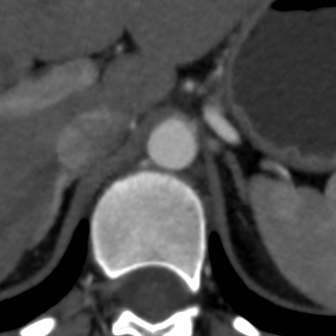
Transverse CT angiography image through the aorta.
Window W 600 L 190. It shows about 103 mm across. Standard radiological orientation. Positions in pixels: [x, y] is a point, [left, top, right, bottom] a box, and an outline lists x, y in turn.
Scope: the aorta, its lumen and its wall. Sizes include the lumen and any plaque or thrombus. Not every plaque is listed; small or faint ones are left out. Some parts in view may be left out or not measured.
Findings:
Aorta [149, 120, 194, 167]: no aneurysm, dissection or stenosis, diameter about 14 mm.
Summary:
No aneurysm, dissection or stenosis here.